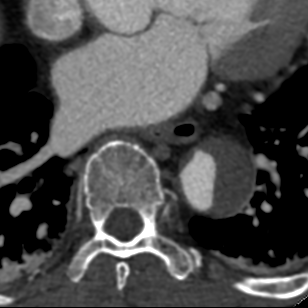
Transverse CT angiogram image through the chest.
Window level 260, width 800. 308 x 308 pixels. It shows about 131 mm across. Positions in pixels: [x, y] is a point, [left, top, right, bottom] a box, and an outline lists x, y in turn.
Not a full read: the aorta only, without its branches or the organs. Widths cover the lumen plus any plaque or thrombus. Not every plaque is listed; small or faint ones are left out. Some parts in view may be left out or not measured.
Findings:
Descending thoracic aorta [180, 139, 256, 216]: non-enhancing wall thickening beside a narrowed lumen, about 33 mm across. Contrast-filled lumen: outline [198, 150, 210, 155, 215, 165, 212, 198, 206, 209, 196, 208, 189, 202, 180, 178, 180, 174], on the right side, taking 35% of the vessel's area, about 400 HU. Wall thickening: outline [214, 139, 223, 139, 244, 149, 251, 158, 256, 173, 255, 188, 247, 203, 237, 211, 222, 216, 205, 212, 211, 206, 213, 198, 216, 165, 210, 154, 196, 147], on the left side, near 50 HU.
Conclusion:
Non-enhancing wall thickening of the descending thoracic aorta.